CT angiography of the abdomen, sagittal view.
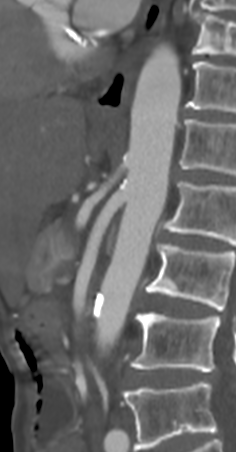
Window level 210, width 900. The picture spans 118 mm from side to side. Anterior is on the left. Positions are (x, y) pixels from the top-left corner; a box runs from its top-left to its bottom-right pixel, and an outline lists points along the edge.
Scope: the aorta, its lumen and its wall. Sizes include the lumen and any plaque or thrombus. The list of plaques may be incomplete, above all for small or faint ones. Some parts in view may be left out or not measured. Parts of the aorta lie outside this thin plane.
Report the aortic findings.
Aorta from the diaphragm to the abdominal part outline (157, 52) (170, 52) (178, 77) (176, 120) (172, 129) (164, 200) (153, 224) (122, 323) (112, 341) (101, 341) (94, 307) (97, 299) (106, 298) (102, 291) (103, 282) (114, 258) (127, 208) (123, 195) (130, 170) (125, 161) (131, 146) (136, 93) (146, 64): single lumen, without aneurysm or stenosis, up to about 21 mm wide on this picture. Wall calcification: (99, 300).